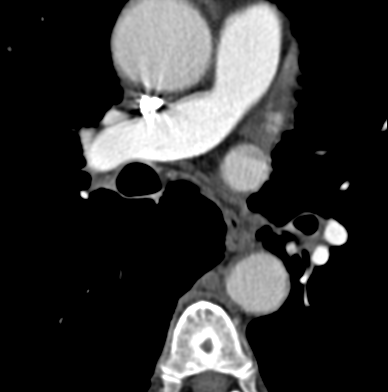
Axial CT angiogram image of the chest.
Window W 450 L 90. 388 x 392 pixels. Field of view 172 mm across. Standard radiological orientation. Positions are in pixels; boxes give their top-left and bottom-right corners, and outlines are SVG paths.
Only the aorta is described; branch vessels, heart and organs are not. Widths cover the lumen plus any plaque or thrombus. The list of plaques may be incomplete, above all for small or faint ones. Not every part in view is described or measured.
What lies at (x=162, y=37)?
Lumen of the ascending aorta.
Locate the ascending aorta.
x1=112 y1=0 x2=211 y2=89.
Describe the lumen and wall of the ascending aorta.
Lumen: near 200 HU.
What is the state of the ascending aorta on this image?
Mildly dilated; no dissection or stenosis.
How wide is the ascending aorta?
Partly outside the picture.
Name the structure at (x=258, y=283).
Lumen of the descending aorta.
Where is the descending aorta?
x1=223 y1=248 x2=287 y2=312.
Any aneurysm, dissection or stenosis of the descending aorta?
Single lumen, without aneurysm or stenosis.
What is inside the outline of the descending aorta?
Lumen: about 180 HU. Non-calcified wall material: outline M249 248H261V251L236 262L229 274L224 276V268L229 260L239 251Z, on the right anterior side.
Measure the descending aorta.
Measuring 30 by 29 mm.